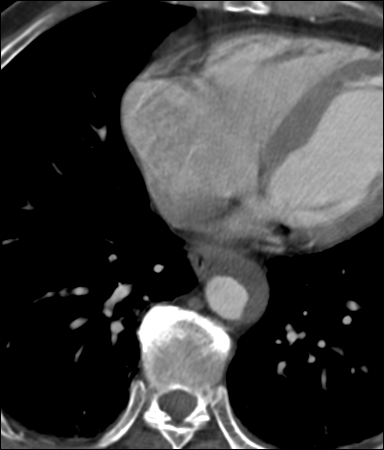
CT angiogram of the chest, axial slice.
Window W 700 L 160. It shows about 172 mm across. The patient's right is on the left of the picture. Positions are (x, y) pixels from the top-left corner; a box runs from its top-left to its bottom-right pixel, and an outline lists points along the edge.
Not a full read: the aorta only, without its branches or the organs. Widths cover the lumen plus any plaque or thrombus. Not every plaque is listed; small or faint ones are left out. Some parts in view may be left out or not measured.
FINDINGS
Descending thoracic aorta (204, 257)-(267, 323): non-enhancing thickening of the wall that narrows the lumen, diameter about 29 mm. Lumen: outline (217, 277) (232, 278) (245, 290) (246, 301) (239, 317) (224, 317) (210, 305) (207, 287), on the right posterior side, taking 35% of the vessel's area, about 270 HU. Wall thickening: (248, 275), on the left anterior side.
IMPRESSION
Non-enhancing wall thickening of the descending thoracic aorta.